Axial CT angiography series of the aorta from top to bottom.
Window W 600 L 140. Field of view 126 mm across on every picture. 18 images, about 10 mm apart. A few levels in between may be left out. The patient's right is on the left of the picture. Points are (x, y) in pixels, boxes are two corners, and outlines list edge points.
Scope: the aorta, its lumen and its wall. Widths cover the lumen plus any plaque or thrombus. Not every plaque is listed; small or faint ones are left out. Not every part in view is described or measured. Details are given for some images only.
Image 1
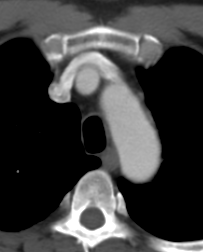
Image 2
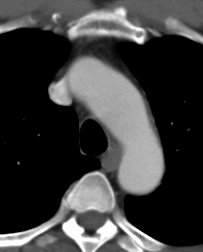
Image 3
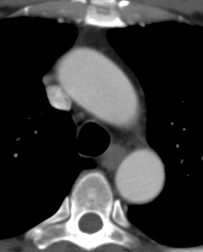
Image 2. Aortic arch outline (83, 59) (97, 60) (109, 69) (121, 74) (139, 94) (150, 128) (162, 154) (161, 175) (149, 191) (135, 192) (127, 190) (122, 186) (118, 174) (124, 155) (123, 143) (87, 102) (70, 88) (70, 70) (77, 62): normal, cut lengthwise, about 28 mm wide.
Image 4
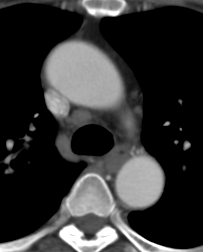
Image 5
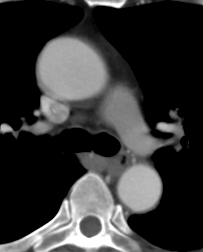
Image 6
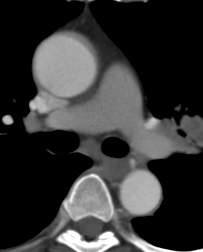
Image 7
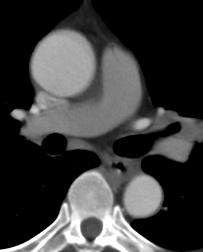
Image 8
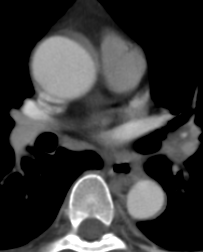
Image 8. Ascending aorta (33, 36)-(94, 97): borderline in width, below aneurysm size; no dissection or stenosis, about 38 mm across. Descending aorta (127, 180)-(165, 217): single lumen, without aneurysm or stenosis, measuring 25 by 24 mm.
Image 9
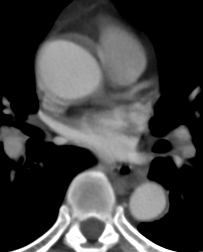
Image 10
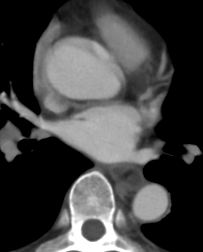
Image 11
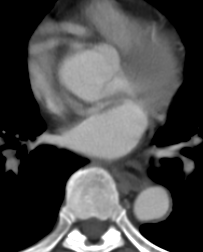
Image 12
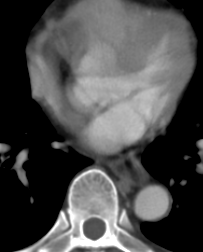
Image 9. Ascending aorta (40, 41)-(99, 98): borderline calibre; not dissected or narrowed, diameter about 37 mm. Descending aorta (130, 183)-(167, 219): not aneurysmal, dissected or narrowed, diameter about 24 mm.
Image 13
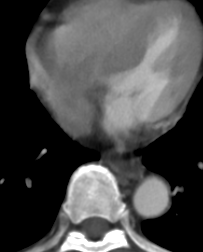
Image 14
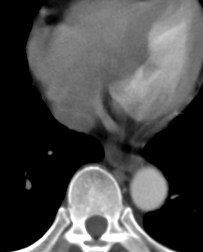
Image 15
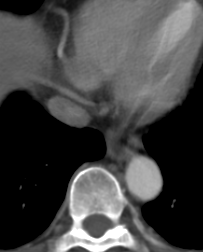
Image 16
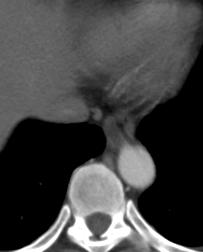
Image 14. Descending aorta (131, 168)-(165, 209): unremarkable, about 22 mm wide, cut at a slant.
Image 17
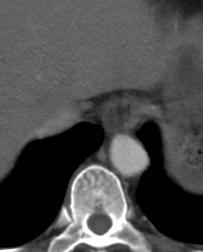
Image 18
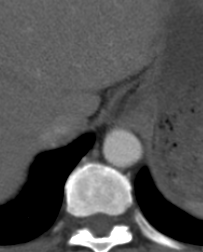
Image 18. Aorta (104, 130)-(140, 165): normal, measuring 23 by 22 mm.
Conclusion:
Mild dilatation of the descending aorta, seen on image 3. Borderline calibre of the ascending aorta, seen from images 4 to 11. In the parts described, no dissection or stenosis on these images. Non-calcified plaque or thrombus.